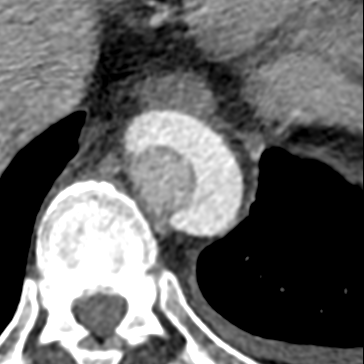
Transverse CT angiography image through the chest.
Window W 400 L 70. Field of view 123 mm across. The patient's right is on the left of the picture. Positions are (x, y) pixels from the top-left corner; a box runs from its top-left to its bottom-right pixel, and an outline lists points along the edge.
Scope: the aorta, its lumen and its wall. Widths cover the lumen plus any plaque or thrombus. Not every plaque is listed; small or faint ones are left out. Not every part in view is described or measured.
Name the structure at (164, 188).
True lumen of the descending thoracic aorta.
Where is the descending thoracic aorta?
(125, 110)-(241, 235).
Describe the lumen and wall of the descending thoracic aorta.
True lumen: outline (149, 147) (163, 153) (170, 151) (177, 161) (186, 157) (189, 169) (189, 187) (179, 189) (185, 192) (185, 197) (176, 206) (171, 200) (163, 201) (160, 211) (149, 206) (141, 193) (143, 185) (137, 184) (131, 174) (141, 156) (149, 153), on the right side, about 140 HU. False lumen: (213, 199), near 210 HU.
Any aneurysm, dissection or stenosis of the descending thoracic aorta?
Dissection, with two lumens.
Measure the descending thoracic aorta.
About 33 mm wide, cut at a slant.